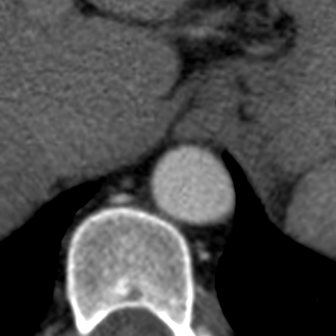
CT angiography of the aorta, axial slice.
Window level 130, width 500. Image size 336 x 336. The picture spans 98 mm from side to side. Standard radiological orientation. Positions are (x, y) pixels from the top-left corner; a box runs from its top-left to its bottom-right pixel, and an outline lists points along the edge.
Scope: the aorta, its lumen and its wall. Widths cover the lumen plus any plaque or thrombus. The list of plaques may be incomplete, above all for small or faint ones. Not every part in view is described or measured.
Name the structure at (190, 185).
Lumen of the aorta.
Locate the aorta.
Outline (180, 148) (203, 150) (227, 176) (232, 201) (220, 216) (206, 221) (175, 218) (154, 197) (154, 172) (159, 162).
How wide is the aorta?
Diameter about 22 mm.
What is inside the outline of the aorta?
Lumen: about 190 HU.
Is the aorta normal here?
Single lumen, without aneurysm or stenosis.